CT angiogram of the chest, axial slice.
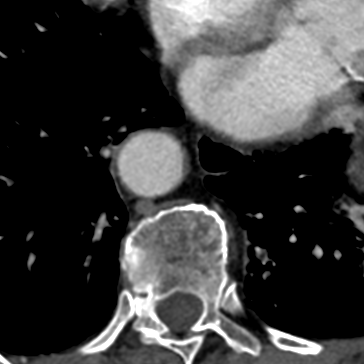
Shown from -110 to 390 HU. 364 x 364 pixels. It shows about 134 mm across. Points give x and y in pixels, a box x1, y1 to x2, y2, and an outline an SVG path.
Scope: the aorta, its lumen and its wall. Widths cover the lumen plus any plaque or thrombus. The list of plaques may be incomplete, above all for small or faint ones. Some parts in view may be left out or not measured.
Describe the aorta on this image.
Descending thoracic aorta: outline M142 132L166 134L180 143L190 155L188 176L160 195H138L121 179L118 169V156L123 145Z
- finding: no aneurysm, dissection or stenosis
- size: diameter about 25 mm
- non-calcified plaque or thrombus: (x=187, y=163), on the left side